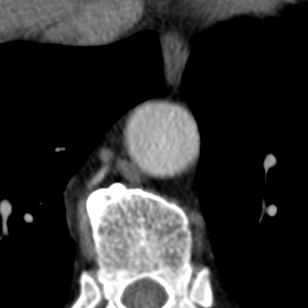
Transverse CT angiography image through the chest.
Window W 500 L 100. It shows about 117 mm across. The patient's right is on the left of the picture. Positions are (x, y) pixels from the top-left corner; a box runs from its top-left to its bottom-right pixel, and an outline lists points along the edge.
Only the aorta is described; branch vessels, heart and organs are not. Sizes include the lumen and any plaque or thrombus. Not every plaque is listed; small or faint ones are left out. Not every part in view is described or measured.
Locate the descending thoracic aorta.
(127, 104)-(198, 175).
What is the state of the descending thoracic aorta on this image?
No aneurysm, dissection or stenosis.
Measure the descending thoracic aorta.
28 x 27 mm.
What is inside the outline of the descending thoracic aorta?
Patent lumen: near 190 HU.